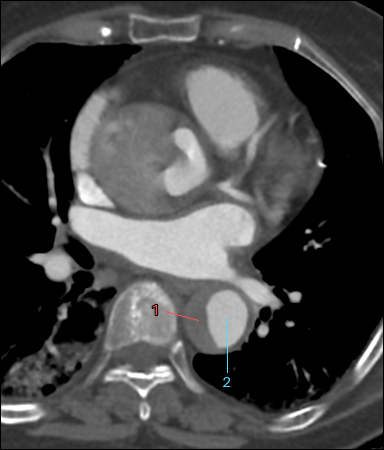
CT angiography of the chest, axial slice.
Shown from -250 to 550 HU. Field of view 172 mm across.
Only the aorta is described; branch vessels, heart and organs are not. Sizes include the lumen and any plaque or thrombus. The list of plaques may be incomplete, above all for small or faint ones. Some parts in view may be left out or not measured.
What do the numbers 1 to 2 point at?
1. False lumen of the descending thoracic aorta.
2. True lumen of the descending thoracic aorta.
Dissection of the descending thoracic aorta.